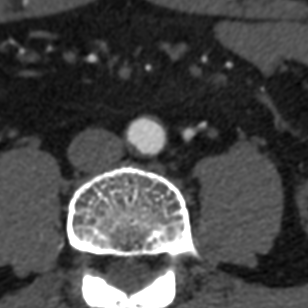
Axial CT angiography image of the abdomen.
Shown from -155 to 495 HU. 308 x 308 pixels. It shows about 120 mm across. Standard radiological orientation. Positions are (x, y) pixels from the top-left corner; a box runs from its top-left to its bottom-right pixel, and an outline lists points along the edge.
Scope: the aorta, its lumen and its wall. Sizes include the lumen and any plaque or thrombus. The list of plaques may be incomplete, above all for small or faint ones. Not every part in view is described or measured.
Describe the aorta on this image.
Abdominal aorta outline (141, 117) (153, 119) (164, 131) (162, 147) (148, 156) (136, 154) (125, 140) (127, 128): no aneurysm, dissection or stenosis, about 15 mm across. Lumen: near 320 HU.